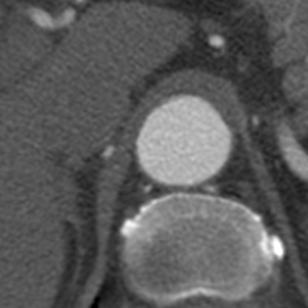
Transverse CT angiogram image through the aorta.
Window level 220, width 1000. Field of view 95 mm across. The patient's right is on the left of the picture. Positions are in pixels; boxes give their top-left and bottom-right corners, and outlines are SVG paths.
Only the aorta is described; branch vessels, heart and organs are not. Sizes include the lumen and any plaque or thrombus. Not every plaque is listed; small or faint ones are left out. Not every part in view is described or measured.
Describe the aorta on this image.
Aorta: x1=138 y1=97 x2=230 y2=185
- finding: not aneurysmal, dissected or narrowed
- size: about 28 mm across
- lumen: near 420 HU